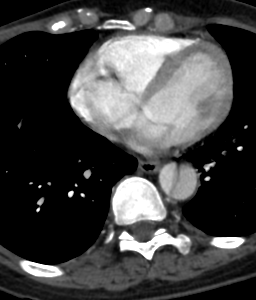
Axial CT angiography image of the chest.
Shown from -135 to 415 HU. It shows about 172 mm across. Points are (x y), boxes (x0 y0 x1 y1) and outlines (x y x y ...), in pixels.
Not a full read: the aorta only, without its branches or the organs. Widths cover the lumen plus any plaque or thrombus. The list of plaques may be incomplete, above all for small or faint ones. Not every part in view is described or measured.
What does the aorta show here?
Descending aorta (160 161 195 198): dissection, 26 x 24 mm. True lumen: outline (168 164 174 165 174 171 176 172 173 185 168 194 162 188 160 182 160 171), on the right side, near 260 HU. False lumen: (186 184), along the left posterior wall, near 210 HU.